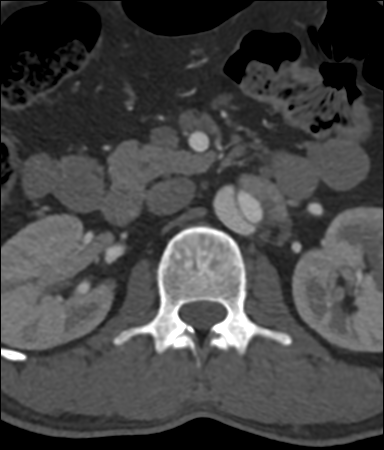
Axial CT angiogram image of the abdomen.
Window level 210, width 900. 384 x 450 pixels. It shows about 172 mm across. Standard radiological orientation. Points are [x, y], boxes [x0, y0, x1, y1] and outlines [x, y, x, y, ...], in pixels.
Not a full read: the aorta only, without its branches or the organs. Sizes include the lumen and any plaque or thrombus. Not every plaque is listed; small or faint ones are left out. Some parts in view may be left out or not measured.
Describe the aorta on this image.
[{"segment": "abdominal aorta", "location": "[215, 188, 261, 233]", "finding": "dissected, with a true and a false lumen", "size": "measuring 23 by 18 mm", "true lumen": "outline [240, 191, 250, 194, 258, 202, 261, 208, 261, 218, 258, 221, 249, 221, 240, 212, 237, 203], on the left side, about 330 HU", "false lumen": "[227, 210], along the right wall, about 270 HU"}]